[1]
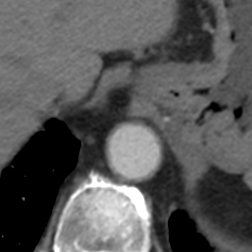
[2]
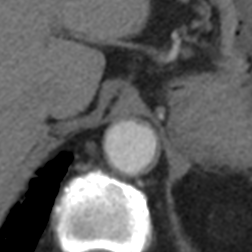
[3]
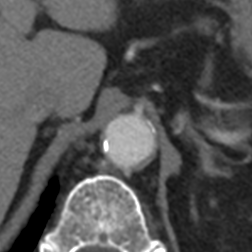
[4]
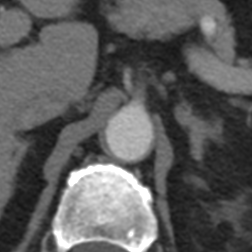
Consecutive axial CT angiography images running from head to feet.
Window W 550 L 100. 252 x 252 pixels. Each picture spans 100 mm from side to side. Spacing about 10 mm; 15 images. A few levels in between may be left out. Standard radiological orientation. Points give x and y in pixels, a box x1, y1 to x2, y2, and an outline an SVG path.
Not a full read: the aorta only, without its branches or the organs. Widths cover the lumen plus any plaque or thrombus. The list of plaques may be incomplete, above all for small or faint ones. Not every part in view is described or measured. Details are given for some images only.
Image 3. Aorta outline M126 112L144 114L158 130V150L155 156L137 171H119L102 154V139L108 125Z: single lumen, without aneurysm or stenosis, about 23 mm across. Contrast-filled lumen: (x=130, y=143). Non-calcified wall material: (x=154, y=132), along the left wall. Calcified plaque: (x=105, y=145), on the right side.
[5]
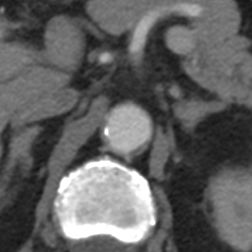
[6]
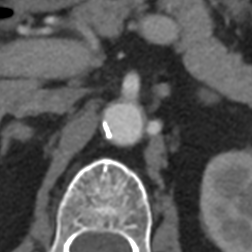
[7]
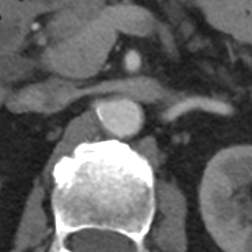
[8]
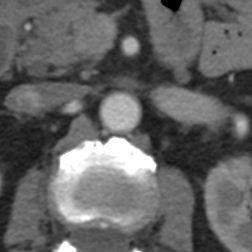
Image 6. Abdominal aorta outline M122 96H129L144 109L139 135L131 142H119L103 135V110Z: single lumen, without aneurysm or stenosis, measuring 19 by 17 mm. Contrast-filled lumen: (x=124, y=123). Non-calcified wall material: (x=124, y=100), on the left anterior side. Calcified plaque: (x=108, y=134), on the right posterior side.
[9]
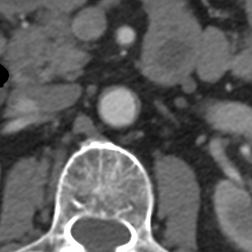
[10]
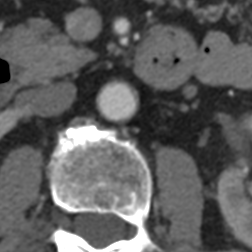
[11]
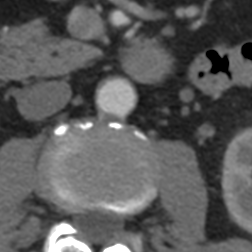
Image 10. Abdominal aorta outline M105 82L126 84L136 92L138 109L129 120L114 122L95 110L93 94Z: single lumen, without aneurysm or stenosis, 19 x 16 mm. Contrast-filled lumen: (x=114, y=100). Non-calcified wall material: (x=97, y=97), along the right wall.
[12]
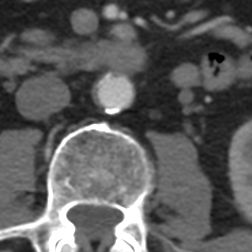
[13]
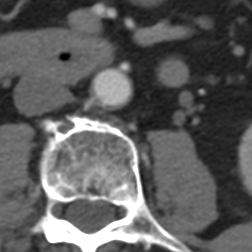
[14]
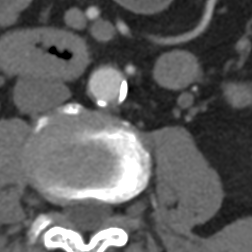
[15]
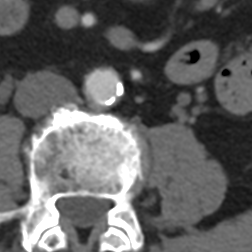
Image 15. Abdominal aorta outline M92 70L109 72L121 84L122 95L112 105H97L85 93L83 81Z: not aneurysmal, dissected or narrowed, 16 x 13 mm. Contrast-filled lumen: (x=101, y=86). Calcified plaque: (x=109, y=102), along the left posterior wall; (x=120, y=90), along the left wall.
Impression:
No aneurysm, dissection or stenosis on these images. Atherosclerosis, with calcified and non-calcified wall material.